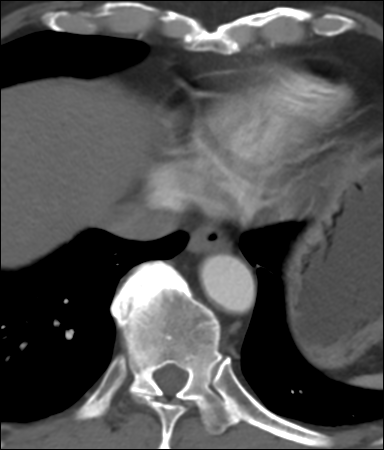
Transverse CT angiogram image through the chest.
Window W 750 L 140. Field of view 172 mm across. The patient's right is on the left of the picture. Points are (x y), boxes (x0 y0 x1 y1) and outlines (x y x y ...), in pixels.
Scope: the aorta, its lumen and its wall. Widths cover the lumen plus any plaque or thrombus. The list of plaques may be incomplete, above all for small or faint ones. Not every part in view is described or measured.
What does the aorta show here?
Descending aorta: (200 255 254 314)
- finding: not aneurysmal, dissected or narrowed
- size: short axis about 22 mm (oblique cut)
- non-calcified wall material: (219 308), on the posterior side